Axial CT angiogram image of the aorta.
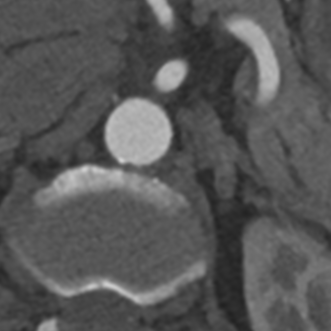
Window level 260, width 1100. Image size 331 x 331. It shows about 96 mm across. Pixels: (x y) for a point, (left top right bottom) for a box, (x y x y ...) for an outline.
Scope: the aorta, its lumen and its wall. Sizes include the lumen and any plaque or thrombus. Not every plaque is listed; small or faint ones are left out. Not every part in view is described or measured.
Aorta:
Aorta (105 98 171 171): single lumen, without aneurysm or stenosis, measuring 21 by 20 mm. Lumen: near 460 HU.
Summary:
No aneurysm, dissection or stenosis here.